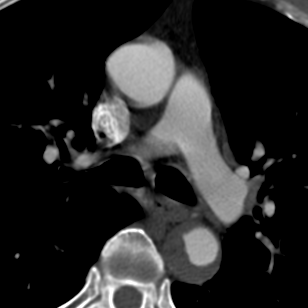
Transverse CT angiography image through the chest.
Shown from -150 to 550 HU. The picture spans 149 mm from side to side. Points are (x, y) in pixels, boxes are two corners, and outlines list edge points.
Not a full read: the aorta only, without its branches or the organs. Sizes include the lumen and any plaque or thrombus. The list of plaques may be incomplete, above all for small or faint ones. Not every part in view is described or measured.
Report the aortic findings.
Ascending aorta: (107, 42)-(174, 105)
- finding: no aneurysm, dissection or stenosis
- size: diameter about 31 mm
Descending thoracic aorta: (164, 220)-(221, 283)
- finding: non-enhancing wall thickening beside a narrowed lumen
- size: 32 x 28 mm
- lumen: (201, 246), on the left anterior side, 30% of the cross-section
- wall thickening: (176, 256), around most of the circumference, near 40 HU